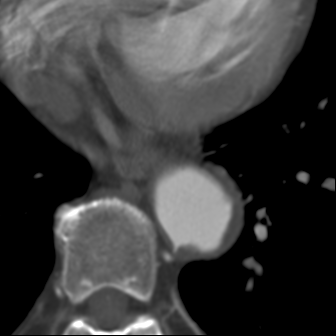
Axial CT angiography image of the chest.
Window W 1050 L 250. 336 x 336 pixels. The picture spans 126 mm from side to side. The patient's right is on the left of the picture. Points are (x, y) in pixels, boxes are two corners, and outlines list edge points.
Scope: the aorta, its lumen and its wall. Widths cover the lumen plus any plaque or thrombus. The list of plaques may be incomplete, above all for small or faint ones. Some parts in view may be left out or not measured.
FINDINGS
Descending aorta (155, 167)-(231, 253): mild dilatation, 34 x 28 mm. Lumen: near 420 HU. Non-calcified plaque or thrombus: (186, 249), on the posterior side.
Impression:
Mild dilatation of the descending aorta. Non-calcified plaque or thrombus.